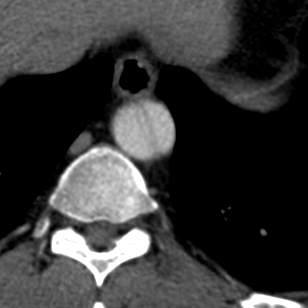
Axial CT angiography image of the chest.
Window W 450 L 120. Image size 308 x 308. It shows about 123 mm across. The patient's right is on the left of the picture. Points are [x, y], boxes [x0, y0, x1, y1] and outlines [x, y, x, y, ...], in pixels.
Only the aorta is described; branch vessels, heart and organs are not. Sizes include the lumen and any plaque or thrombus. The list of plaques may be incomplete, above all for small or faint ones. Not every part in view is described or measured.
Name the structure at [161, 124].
True lumen of the descending aorta.
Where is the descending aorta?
[114, 101, 173, 157].
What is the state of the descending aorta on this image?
Dissection, with two lumens.
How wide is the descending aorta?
About 24 mm across.
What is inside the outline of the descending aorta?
True lumen: [161, 124], along the left wall, near 200 HU. False lumen: outline [131, 105, 140, 112, 144, 123, 142, 127, 147, 130, 145, 134, 152, 139, 150, 149, 153, 154, 150, 157, 133, 156, 116, 141, 114, 120, 123, 108], along the right wall, near 200 HU.